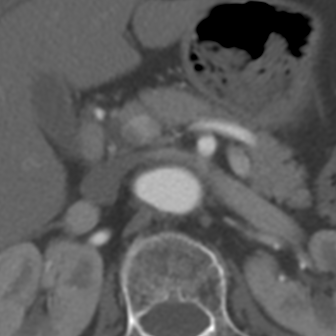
Transverse CT angiography image through the abdomen.
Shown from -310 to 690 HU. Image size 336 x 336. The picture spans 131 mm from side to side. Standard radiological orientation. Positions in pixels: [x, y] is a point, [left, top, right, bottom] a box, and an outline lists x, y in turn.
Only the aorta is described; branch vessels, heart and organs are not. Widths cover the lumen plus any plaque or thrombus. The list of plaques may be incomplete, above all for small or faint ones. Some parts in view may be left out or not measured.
Findings:
Abdominal aorta [136, 169, 198, 211]: not aneurysmal, dissected or narrowed, about 16 mm wide, cut at a slant.
Impression:
No aneurysm, dissection or stenosis here.